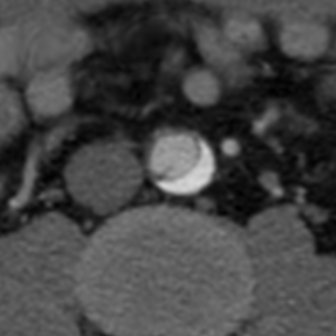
Axial CT angiography image of the abdomen.
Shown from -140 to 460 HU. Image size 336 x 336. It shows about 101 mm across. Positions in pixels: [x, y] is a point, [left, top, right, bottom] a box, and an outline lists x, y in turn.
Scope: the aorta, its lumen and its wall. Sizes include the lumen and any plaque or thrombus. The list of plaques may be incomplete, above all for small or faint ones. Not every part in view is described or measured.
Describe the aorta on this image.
Abdominal aorta: [151, 135, 213, 193]
- finding: dissected, with a true and a false lumen
- size: 19 x 18 mm
- true lumen: outline [168, 135, 187, 135, 197, 150, 188, 169, 174, 179, 151, 167, 155, 145], along the right anterior wall, near 220 HU
- false lumen: [196, 176], on the left posterior side, near 340 HU